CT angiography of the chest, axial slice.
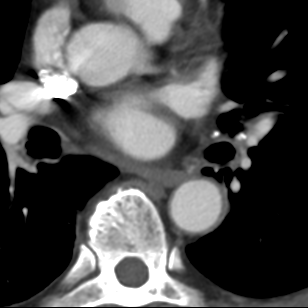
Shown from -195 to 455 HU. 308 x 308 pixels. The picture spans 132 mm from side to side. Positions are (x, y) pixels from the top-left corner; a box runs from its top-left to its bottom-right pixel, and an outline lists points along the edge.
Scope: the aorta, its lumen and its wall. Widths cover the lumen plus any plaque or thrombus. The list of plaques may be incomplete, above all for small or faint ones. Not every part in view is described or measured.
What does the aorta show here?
Descending aorta: (173, 179)-(226, 230)
- finding: not aneurysmal, dissected or narrowed
- size: 24 x 22 mm
- contrast-filled lumen: about 290 HU
- non-calcified wall material: outline (220, 186) (226, 195) (226, 211) (217, 224) (215, 220) (221, 207) (218, 192), along the left wall